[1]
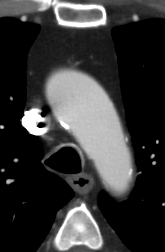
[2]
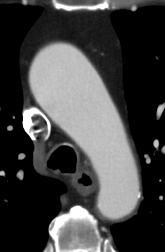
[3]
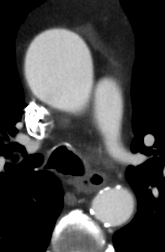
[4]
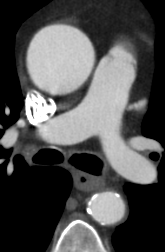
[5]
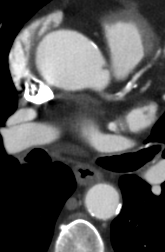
CT of the aorta, axial stack going downward.
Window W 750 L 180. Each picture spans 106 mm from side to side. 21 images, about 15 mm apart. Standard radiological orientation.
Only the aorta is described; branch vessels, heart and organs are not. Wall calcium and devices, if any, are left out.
Images 1-5 pass through the ascending aorta, aortic arch and descending thoracic aorta.
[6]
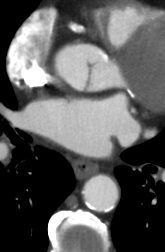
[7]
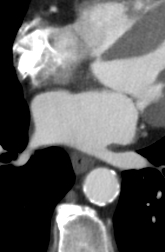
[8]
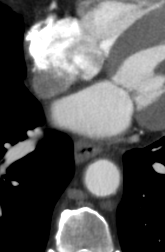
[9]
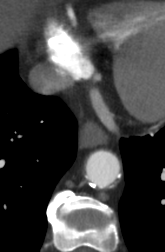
Images 6 to 9: proximal ascending aorta and descending thoracic aorta.
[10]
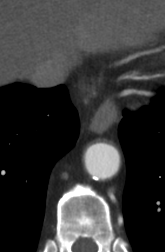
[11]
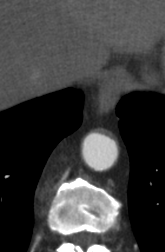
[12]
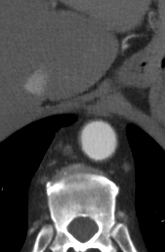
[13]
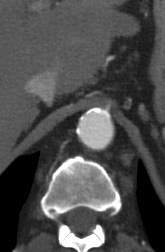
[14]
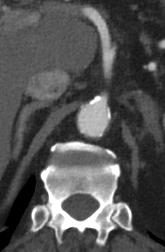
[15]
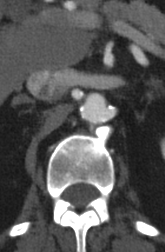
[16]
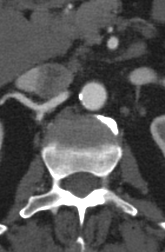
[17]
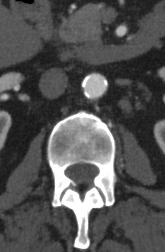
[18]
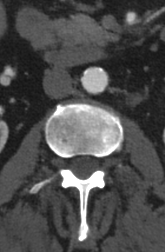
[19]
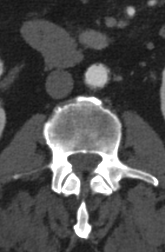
Images 15-19 pass through the abdominal aorta.
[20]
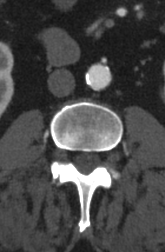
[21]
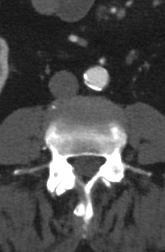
Images 20-21 pass through the abdominal aorta and aortic bifurcation.
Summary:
Contrast-enhanced, arterial phase. Attenuation in the aorta is near 360 HU. No aneurysm or dissection; normal aorta or age-related change in a patient over 70.